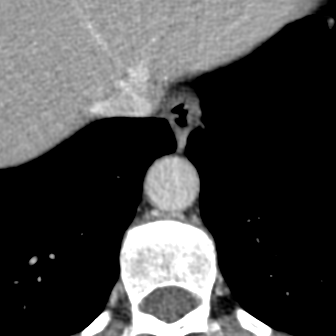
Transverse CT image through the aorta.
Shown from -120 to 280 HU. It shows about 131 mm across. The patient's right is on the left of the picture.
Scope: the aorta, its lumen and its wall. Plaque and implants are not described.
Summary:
This is a venous-phase CT. The aortic blood measures about 180 HU. No significant aortic disease.